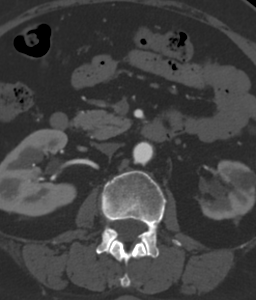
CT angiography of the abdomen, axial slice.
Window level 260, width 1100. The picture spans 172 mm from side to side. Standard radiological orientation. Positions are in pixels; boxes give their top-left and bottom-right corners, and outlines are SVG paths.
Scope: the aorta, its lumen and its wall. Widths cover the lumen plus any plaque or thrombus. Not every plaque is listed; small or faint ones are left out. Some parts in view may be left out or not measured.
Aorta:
Abdominal aorta x1=133 y1=140 x2=155 y2=163: single lumen, without aneurysm or stenosis, 17 x 15 mm. Patent lumen: outline M141 142H147L152 146V155L145 163H136L133 157V150L134 147Z.
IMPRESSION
No aneurysm, dissection or stenosis here.